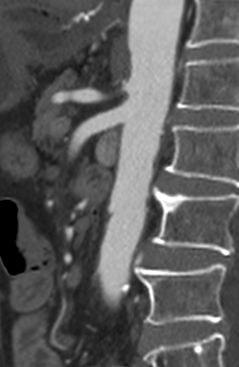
Sagittal CT angiography reformat of the abdominal aorta.
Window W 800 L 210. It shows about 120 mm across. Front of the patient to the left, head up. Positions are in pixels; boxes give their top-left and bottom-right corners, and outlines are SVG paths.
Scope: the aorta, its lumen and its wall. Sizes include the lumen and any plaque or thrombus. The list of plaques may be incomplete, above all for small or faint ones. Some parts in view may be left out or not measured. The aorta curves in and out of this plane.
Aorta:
Aorta from the descending thoracic part to the abdominal part outline M133 0L183 3L161 123L165 132L158 136L150 166L145 214L125 280L129 286L111 297L105 292L99 266L114 214L110 205L125 128L122 105L129 98L126 73L133 68L129 47Z: not aneurysmal, dissected or narrowed, up to about 24 mm wide on this picture. Wall calcification: (x=125, y=287).
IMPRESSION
No aneurysm, dissection or stenosis here. Atherosclerosis, with aortic wall calcification.